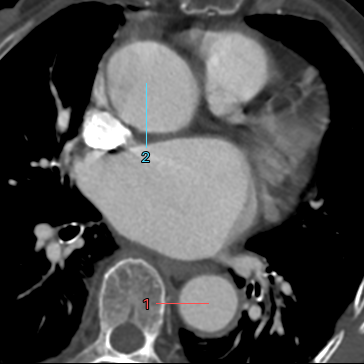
CT angiogram of the chest, axial slice.
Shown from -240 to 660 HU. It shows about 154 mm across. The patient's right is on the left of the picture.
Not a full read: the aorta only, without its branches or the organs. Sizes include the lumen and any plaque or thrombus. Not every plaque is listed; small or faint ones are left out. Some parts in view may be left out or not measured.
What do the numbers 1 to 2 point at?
1. Contrast-filled lumen of the descending thoracic aorta.
2. Contrast-filled lumen of the proximal ascending aorta.
No dissection or stenosis here.